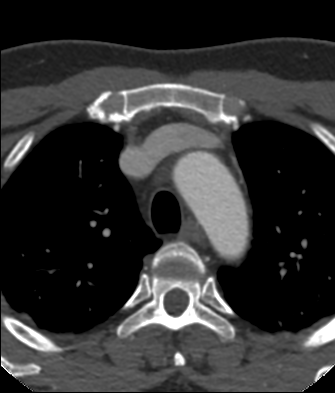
Axial CT angiography image of the upper chest.
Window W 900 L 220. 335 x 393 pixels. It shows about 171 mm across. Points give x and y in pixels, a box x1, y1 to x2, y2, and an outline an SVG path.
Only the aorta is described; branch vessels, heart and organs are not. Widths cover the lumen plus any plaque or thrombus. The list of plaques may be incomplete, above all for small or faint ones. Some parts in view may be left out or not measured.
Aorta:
Aortic arch x1=173 y1=152 x2=247 y2=256: unremarkable, cut lengthwise, about 26 mm wide. Contrast-filled lumen: about 340 HU.
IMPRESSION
Normal aorta here.